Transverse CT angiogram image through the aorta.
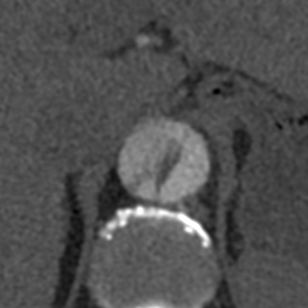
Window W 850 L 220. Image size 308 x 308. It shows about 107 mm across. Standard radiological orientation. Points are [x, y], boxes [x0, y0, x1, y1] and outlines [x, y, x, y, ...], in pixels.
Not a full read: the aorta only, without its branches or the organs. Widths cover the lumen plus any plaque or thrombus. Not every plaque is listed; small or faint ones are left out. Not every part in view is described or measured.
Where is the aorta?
[119, 121, 209, 202].
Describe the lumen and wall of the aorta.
True lumen: [147, 187], on the right posterior side. False lumen: [187, 173], near 260 HU.
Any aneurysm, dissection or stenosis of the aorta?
Dissection, with two lumens.
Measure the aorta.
Diameter about 30 mm.